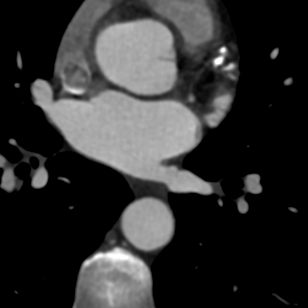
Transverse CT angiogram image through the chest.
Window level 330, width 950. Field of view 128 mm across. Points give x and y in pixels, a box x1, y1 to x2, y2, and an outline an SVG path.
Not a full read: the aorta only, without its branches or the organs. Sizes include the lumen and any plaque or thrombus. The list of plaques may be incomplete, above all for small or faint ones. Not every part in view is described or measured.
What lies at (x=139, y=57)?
Patent lumen of the proximal ascending aorta.
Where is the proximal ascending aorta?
x1=94 y1=19 x2=176 y2=94.
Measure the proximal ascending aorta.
About 31 mm wide, cut at a slant.
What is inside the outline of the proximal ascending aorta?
Patent lumen: about 480 HU.
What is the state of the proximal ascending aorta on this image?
No aneurysm, dissection or stenosis.
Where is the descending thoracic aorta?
x1=122 y1=199 x2=173 y2=249.
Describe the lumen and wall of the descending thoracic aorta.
Patent lumen: near 460 HU.
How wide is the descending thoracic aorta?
22 x 21 mm.
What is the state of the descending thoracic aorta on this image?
Single lumen, without aneurysm or stenosis.